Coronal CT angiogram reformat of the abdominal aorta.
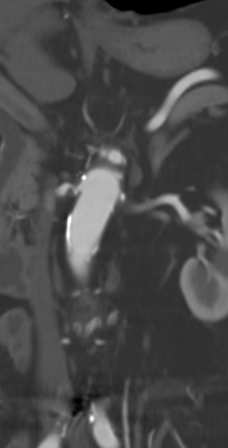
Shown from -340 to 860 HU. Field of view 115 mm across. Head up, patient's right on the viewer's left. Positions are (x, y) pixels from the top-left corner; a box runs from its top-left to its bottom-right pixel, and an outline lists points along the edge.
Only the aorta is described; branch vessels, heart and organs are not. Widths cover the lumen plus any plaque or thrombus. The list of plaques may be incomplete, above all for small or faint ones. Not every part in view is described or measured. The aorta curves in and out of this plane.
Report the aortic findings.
Abdominal aorta outline (97, 167) (108, 167) (115, 172) (123, 199) (111, 207) (100, 236) (86, 256) (90, 259) (85, 270) (77, 273) (68, 251) (73, 245) (79, 184) (90, 169): single lumen, without aneurysm or stenosis, greatest width here about 20 mm.